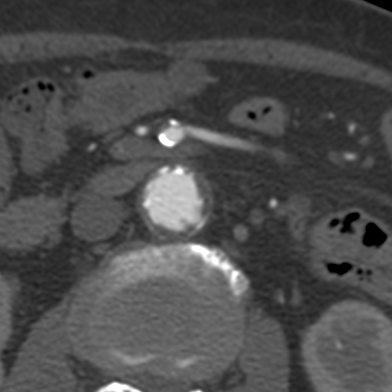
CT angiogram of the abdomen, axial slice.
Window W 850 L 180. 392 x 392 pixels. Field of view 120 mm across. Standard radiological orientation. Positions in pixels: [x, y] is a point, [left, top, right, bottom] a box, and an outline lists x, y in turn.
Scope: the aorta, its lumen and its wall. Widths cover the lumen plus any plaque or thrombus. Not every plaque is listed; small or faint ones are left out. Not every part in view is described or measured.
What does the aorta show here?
Abdominal aorta [133, 168, 215, 246]: thickened wall, lumen only mildly narrowed, 25 x 24 mm. Patent lumen: outline [166, 175, 189, 175, 202, 199, 202, 220, 177, 233, 155, 224, 145, 207, 150, 202, 146, 197, 150, 189, 147, 185], 50% of the cross-section. Non-calcified wall material: outline [144, 179, 149, 182, 140, 205, 152, 222, 148, 227, 156, 231, 156, 226, 162, 225, 177, 234, 188, 227, 191, 237, 186, 241, 177, 246, 160, 246, 146, 235, 147, 229, 133, 211, 133, 192], on the right posterior side; outline [199, 175, 208, 183, 215, 201, 215, 219, 210, 226, 201, 215, 203, 199, 196, 186], along the left wall. Calcified plaque: [148, 202], on the right side; [179, 171], on the anterior side.